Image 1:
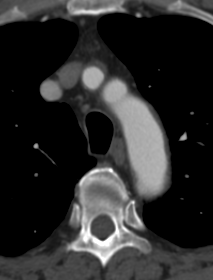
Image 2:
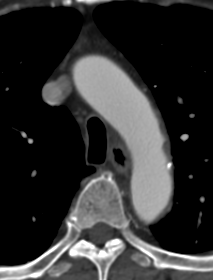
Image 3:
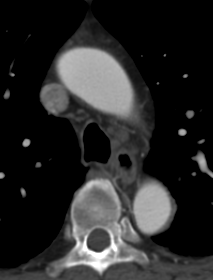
Consecutive axial CT angiography images running from head to feet.
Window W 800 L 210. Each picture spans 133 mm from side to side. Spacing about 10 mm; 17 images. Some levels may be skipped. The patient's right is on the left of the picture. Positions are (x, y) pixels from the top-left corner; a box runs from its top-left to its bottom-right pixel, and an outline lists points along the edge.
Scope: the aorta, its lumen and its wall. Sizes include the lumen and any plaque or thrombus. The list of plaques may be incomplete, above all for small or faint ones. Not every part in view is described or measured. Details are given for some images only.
Image 3. Ascending aorta (59, 49)-(131, 114): not aneurysmal, dissected or narrowed, seen along its length, about 31 mm in width. Descending thoracic aorta (134, 184)-(169, 232): no aneurysm, dissection or stenosis, short axis about 22 mm (oblique cut).
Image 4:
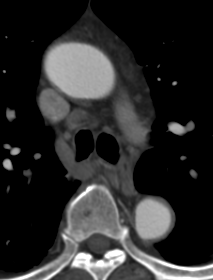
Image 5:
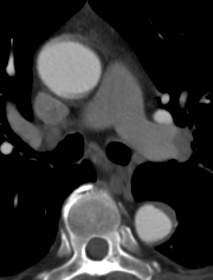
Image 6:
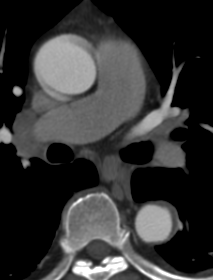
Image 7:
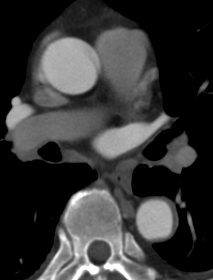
Image 6. Proximal ascending aorta (36, 36)-(95, 92): borderline in width, below aneurysm size; no dissection or stenosis, about 36 mm across. Descending thoracic aorta (136, 202)-(174, 240): not aneurysmal, dissected or narrowed, about 25 mm across. Non-calcified wall material: (168, 208), on the left anterior side.
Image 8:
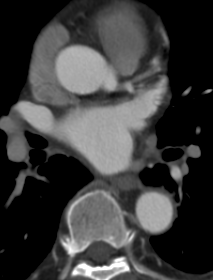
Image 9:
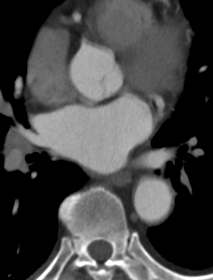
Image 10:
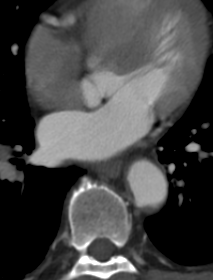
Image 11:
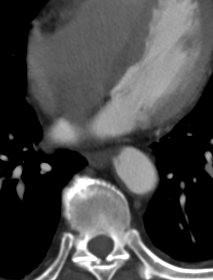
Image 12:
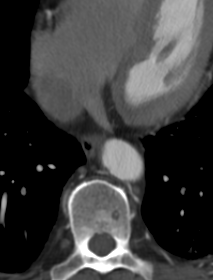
Image 10. Descending thoracic aorta (127, 158)-(165, 211): single lumen, without aneurysm or stenosis, short axis about 23 mm (oblique cut). Patent lumen: (149, 188). Non-calcified wall material: (131, 165), on the right anterior side; (149, 208), along the posterior wall.
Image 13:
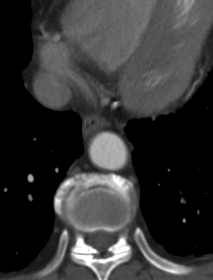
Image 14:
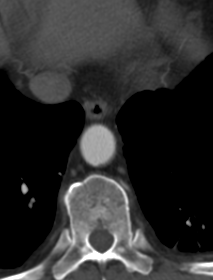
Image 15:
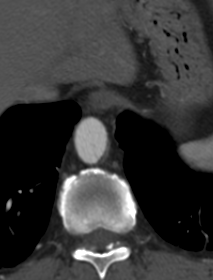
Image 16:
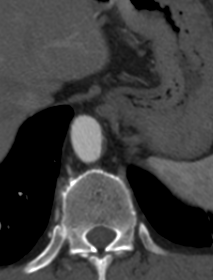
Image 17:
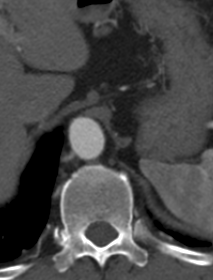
Image 14. Descending thoracic aorta (82, 126)-(113, 163): single lumen, without aneurysm or stenosis, 24 x 20 mm.
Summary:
Borderline calibre of the proximal ascending aorta, seen from images 5 to 7. No dissection or stenosis on these images. Atherosclerosis, with calcified plaque and non-calcified plaque or thrombus.